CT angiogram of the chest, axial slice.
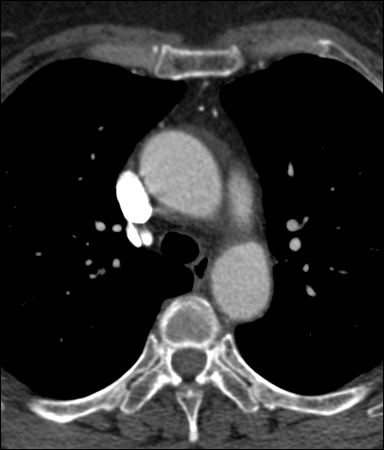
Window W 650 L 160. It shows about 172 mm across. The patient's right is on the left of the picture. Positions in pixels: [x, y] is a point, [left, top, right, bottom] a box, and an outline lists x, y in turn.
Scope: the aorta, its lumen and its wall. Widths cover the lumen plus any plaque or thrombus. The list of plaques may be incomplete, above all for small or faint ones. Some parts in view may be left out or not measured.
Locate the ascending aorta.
Outline [162, 132, 183, 132, 195, 138, 212, 156, 221, 185, 221, 198, 209, 215, 195, 216, 174, 210, 147, 189, 141, 173, 141, 155, 147, 143].
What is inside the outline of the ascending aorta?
Contrast-filled lumen: about 260 HU.
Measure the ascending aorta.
About 31 mm wide, cut at a slant.
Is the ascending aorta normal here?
Not aneurysmal, dissected or narrowed.
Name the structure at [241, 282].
Contrast-filled lumen of the descending aorta.
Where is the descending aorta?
Outline [247, 242, 257, 243, 263, 249, 269, 278, 269, 293, 264, 305, 251, 317, 231, 318, 216, 302, 212, 271, 215, 262, 229, 248].
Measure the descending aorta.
About 26 mm wide, cut at a slant.
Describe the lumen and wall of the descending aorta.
Contrast-filled lumen: about 260 HU.
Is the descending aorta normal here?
Unremarkable.